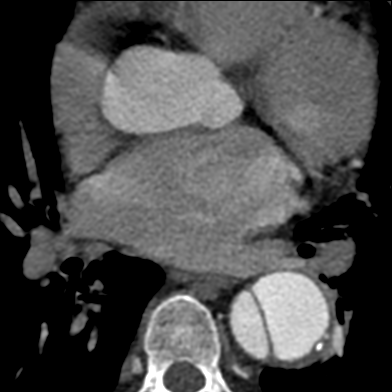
Axial CT angiography image of the chest.
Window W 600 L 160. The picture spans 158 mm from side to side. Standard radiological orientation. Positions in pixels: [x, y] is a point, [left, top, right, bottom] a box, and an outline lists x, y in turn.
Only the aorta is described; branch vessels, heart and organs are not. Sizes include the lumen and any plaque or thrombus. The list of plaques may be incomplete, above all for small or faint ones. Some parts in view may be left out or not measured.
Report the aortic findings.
[{"segment": "ascending aorta", "location": "[103, 48, 240, 132]", "finding": "single lumen, without aneurysm or stenosis", "size": "about 34 mm wide, cut at a slant"},
{"segment": "descending thoracic aorta", "location": "[232, 266, 333, 360]", "finding": "dissected, with a true and a false lumen", "size": "diameter about 39 mm", "true lumen": "outline [249, 288, 263, 311, 270, 336, 270, 354, 266, 358, 249, 355, 232, 324, 242, 292], along the right wall, about 330 HU", "false lumen": "outline [284, 266, 292, 266, 292, 271, 306, 274, 312, 279, 329, 309, 329, 323, 323, 341, 314, 345, 307, 355, 291, 360, 279, 358, 274, 353, 264, 311, 252, 291, 252, 285, 261, 276], near 350 HU"}]
The ascending aorta is spared here and on the rest of the scan: Stanford type B.